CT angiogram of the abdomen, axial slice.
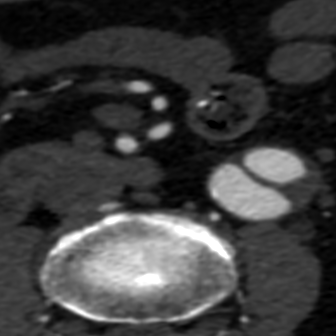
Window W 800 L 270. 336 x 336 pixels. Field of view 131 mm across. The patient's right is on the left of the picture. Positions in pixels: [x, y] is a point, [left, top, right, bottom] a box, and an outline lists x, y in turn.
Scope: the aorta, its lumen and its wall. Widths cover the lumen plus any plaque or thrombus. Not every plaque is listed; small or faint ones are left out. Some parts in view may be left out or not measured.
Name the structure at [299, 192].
Non-calcified wall material in the abdominal aorta.
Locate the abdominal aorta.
Outline [271, 144, 293, 146, 310, 160, 316, 172, 316, 189, 310, 202, 292, 216, 264, 219, 243, 217, 217, 205, 210, 193, 212, 175, 220, 167, 238, 165, 251, 151].
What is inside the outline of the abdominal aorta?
True lumen: [253, 195], on the right posterior side, about 410 HU. False lumen: outline [263, 148, 288, 151, 302, 162, 304, 173, 284, 183, 258, 176, 244, 165, 244, 158, 251, 151], on the left anterior side, about 430 HU. Non-calcified wall material: outline [271, 144, 288, 144, 299, 149, 316, 172, 314, 195, 300, 212, 292, 216, 281, 216, 291, 205, 281, 193, 270, 186, 261, 185, 244, 172, 244, 167, 247, 167, 258, 177, 277, 184, 303, 176, 306, 171, 303, 162, 288, 150, 272, 148], on the left side.
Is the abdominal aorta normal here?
Dissection, with two lumens.
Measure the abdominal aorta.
Measuring 42 by 28 mm.